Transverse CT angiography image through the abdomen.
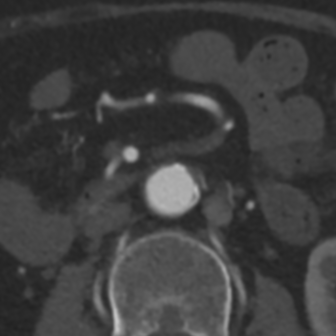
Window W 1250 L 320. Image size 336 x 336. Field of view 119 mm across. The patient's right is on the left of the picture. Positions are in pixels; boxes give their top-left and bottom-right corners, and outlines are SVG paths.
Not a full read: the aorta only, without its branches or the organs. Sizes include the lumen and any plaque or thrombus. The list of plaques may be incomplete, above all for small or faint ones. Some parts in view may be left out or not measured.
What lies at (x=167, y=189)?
Patent lumen of the abdominal aorta.
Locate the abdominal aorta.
x1=146 y1=163 x2=200 y2=215.
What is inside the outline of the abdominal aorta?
Patent lumen: outline M162 166L187 170L193 181L192 192L183 201L177 215L156 211L146 197V180Z.
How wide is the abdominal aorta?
About 19 mm across.
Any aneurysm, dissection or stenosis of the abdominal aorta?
Not aneurysmal, dissected or narrowed.